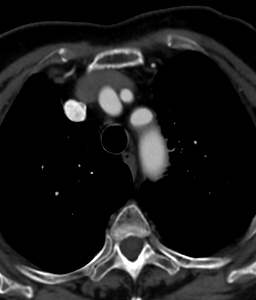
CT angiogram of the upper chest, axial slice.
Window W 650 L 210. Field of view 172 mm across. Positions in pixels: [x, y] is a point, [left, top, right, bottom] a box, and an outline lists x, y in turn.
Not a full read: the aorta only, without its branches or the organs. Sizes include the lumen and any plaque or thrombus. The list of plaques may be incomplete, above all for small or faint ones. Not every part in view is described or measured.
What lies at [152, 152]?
Lumen of the aortic arch.
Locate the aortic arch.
[141, 132, 163, 173].
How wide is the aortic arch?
Only partly in this plane.
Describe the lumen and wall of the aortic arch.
Lumen: near 330 HU.
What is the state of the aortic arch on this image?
No aneurysm, dissection or stenosis.